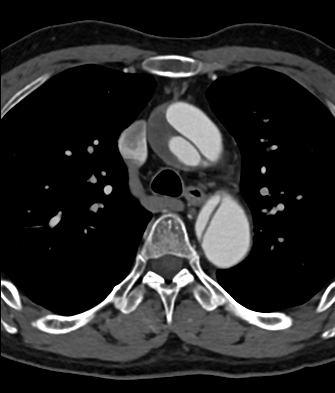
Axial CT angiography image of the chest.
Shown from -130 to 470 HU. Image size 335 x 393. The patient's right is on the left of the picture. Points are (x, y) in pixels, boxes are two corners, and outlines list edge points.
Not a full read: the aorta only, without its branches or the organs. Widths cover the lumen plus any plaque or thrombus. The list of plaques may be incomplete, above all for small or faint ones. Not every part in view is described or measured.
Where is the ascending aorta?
(147, 101)-(222, 169).
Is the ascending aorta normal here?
Dissection.
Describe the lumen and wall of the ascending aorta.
Lumen: (184, 151), on the posterior side; (194, 125), on the left anterior side. Non-calcified plaque or thrombus: (158, 132), on the right side, about 40 HU.
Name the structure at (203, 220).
True lumen of the descending aorta.
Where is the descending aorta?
(195, 191)-(249, 268).
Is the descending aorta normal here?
Dissection.
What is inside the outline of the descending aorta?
True lumen: (203, 220), along the right anterior wall, near 320 HU. False lumen: (224, 246), about 310 HU.
The ascending aorta is involved: Stanford type A.